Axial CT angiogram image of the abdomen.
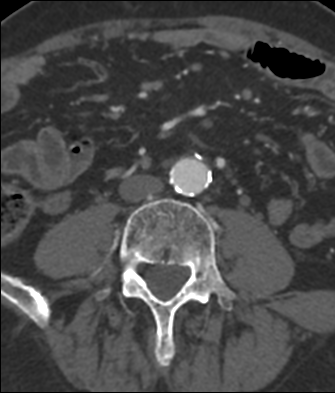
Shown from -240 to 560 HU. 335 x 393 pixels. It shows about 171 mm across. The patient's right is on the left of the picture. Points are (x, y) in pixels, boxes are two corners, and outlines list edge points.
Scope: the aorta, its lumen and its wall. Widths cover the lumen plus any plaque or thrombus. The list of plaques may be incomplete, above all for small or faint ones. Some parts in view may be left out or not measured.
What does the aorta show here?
Abdominal aorta: (169, 155)-(211, 197)
- finding: no aneurysm, dissection or stenosis
- size: diameter about 22 mm
- lumen: (190, 174), about 300 HU
- wall calcification: (171, 173), on the right side; (178, 190), on the right posterior side; (198, 156), on the left anterior side; (209, 179), along the left wall